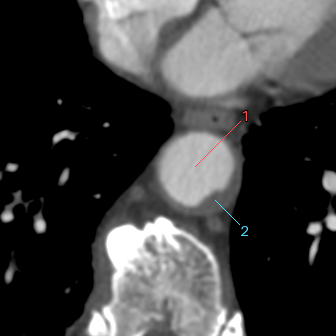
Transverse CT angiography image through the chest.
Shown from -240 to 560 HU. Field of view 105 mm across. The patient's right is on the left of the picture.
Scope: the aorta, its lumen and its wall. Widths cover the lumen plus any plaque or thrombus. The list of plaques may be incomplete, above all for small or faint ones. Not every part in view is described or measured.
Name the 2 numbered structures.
1. Lumen of the descending aorta.
2. Non-calcified plaque or thrombus in the descending aorta.
No aneurysm, dissection or stenosis here. Non-calcified plaque or thrombus.